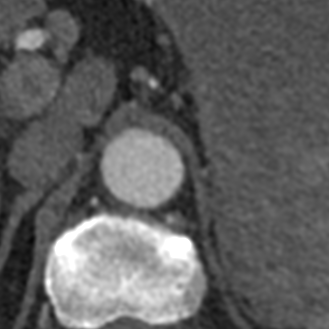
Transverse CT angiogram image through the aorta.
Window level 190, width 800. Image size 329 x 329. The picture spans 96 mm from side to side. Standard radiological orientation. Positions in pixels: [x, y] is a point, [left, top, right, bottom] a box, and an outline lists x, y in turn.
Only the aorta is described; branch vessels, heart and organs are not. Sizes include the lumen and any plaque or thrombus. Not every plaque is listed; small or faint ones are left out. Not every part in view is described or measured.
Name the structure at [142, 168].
Patent lumen of the aorta.
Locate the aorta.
Outline [126, 131, 159, 136, 180, 157, 180, 182, 154, 206, 137, 206, 117, 197, 105, 180, 105, 152].
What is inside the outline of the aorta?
Patent lumen: about 310 HU.
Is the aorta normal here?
Single lumen, without aneurysm or stenosis.
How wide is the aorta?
24 x 21 mm.